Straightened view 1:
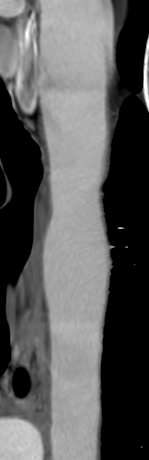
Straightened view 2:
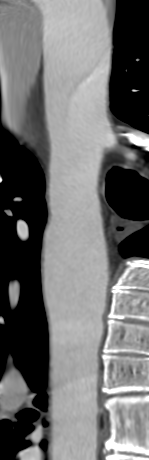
Straightened (curved planar) CT angiography reformats of the aorta in two planes at right angles.
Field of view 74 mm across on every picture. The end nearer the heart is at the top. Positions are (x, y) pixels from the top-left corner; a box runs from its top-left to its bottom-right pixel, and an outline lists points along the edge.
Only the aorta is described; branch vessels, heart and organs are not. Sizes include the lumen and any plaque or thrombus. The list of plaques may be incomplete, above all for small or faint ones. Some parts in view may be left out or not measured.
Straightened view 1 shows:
Aorta from the ascending part to the descending thoracic part (39, 0)-(112, 459): borderline in width in the ascending part, below aneurysm size; no dissection or stenosis, greatest width here about 35 mm.
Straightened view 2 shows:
Aorta from the ascending part to the descending thoracic part (33, 0)-(116, 459): no aneurysm, dissection or stenosis, greatest width here about 32 mm.
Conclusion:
Borderline calibre of the ascending aorta.